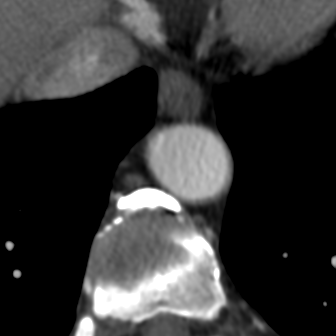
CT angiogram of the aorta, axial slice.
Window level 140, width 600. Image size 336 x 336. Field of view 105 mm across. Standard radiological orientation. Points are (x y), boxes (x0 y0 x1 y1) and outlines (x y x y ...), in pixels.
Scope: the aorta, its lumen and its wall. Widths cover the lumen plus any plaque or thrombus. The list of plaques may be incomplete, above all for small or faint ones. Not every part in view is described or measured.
Findings:
Aorta outline (174 127 201 127 222 144 231 177 220 197 205 203 177 199 153 171 150 141 160 131): no aneurysm, dissection or stenosis, short axis about 22 mm (oblique cut). Patent lumen: near 240 HU.
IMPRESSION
No aneurysm, dissection or stenosis here.